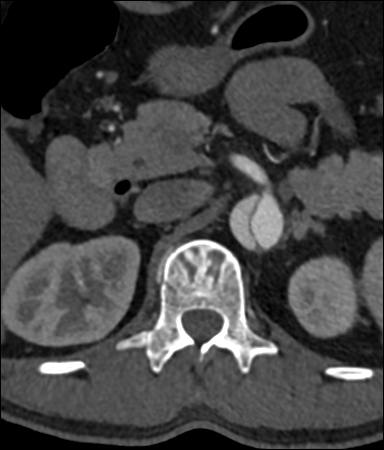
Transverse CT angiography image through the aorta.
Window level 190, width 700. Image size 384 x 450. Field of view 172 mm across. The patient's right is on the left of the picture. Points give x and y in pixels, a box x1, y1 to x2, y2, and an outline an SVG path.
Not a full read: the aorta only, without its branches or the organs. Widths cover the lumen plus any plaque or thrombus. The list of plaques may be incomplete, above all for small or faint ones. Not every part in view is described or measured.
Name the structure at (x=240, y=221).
False lumen of the aorta.
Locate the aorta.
Outline M250 197L264 198L274 203L281 213V233L272 245L246 246L239 241L231 227L234 209Z.
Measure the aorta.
Diameter about 23 mm.
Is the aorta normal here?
Dissection.
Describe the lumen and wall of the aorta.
True lumen: outline M261 198L274 203L281 213V233L269 246H262L255 239L251 227L252 216Z, along the left wall. False lumen: (x=240, y=221), along the right wall, about 270 HU.